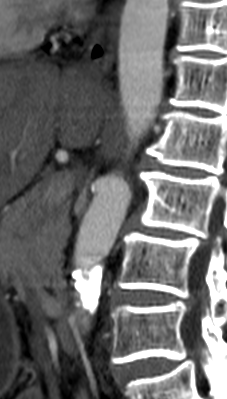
CT angiogram of the abdomen, sagittal view.
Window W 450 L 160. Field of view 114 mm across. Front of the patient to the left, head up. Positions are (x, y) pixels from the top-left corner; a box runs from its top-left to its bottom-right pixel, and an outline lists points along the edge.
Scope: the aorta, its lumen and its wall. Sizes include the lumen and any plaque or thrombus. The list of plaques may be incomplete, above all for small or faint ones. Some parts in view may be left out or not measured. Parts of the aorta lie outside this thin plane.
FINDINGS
Aorta from the descending thoracic part to the abdominal part (119, 0)-(169, 145): not aneurysmal, dissected or narrowed, up to about 23 mm wide on this picture.
Abdominal aorta outline (108, 174) (121, 176) (127, 181) (130, 202) (116, 238) (103, 259) (92, 315) (88, 317) (88, 323) (79, 323) (73, 314) (81, 309) (73, 305) (76, 297) (72, 293) (77, 234) (94, 196) (93, 184) (100, 176): no aneurysm, dissection or stenosis, up to about 19 mm wide on this picture. Lumen: outline (108, 174) (121, 176) (128, 184) (131, 194) (130, 202) (106, 257) (90, 270) (85, 268) (82, 271) (74, 264) (77, 234) (84, 214) (92, 202) (97, 179). Wall calcification: (98, 275).
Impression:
No aneurysm, dissection or stenosis here. Atherosclerosis, with calcified plaque.